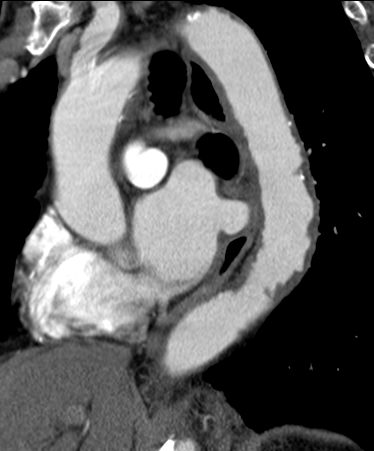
Oblique sagittal (candy-cane) CT angiography reformat of the thoracic aorta.
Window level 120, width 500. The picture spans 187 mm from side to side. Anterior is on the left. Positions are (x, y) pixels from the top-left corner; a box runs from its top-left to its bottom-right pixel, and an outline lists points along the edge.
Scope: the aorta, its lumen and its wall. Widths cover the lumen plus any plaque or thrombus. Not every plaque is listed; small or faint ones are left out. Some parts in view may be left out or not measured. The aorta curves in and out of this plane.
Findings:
Ascending aorta outline (81, 48) (94, 48) (103, 59) (105, 56) (134, 56) (138, 59) (140, 70) (134, 83) (136, 91) (121, 108) (123, 116) (115, 126) (107, 152) (108, 173) (117, 195) (58, 195) (53, 120) (66, 89) (63, 84) (71, 75) (72, 60): no aneurysm, dissection or stenosis, up to about 31 mm wide on this picture.
Aorta from the arch to the descending thoracic part outline (200, 6) (233, 14) (258, 45) (309, 174) (313, 241) (305, 266) (284, 293) (269, 295) (254, 321) (212, 357) (176, 373) (166, 364) (171, 334) (195, 308) (218, 294) (238, 292) (263, 245) (265, 210) (243, 126) (223, 84) (184, 33) (188, 22) (176, 21): not aneurysmal, dissected or narrowed, greatest width here about 27 mm. Non-calcified plaque or thrombus: (202, 9); outline (294, 270) (300, 272) (293, 283) (286, 287) (281, 295) (275, 295) (277, 282) (284, 284); outline (310, 220) (314, 222) (312, 241) (306, 235) (306, 228). Wall calcification: (195, 16); (302, 177).
Summary:
No aneurysm, dissection or stenosis here. Calcified and non-calcified wall material.